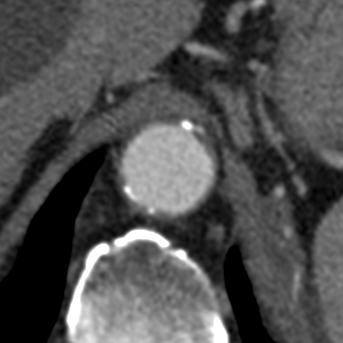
Axial CT angiography image of the aorta.
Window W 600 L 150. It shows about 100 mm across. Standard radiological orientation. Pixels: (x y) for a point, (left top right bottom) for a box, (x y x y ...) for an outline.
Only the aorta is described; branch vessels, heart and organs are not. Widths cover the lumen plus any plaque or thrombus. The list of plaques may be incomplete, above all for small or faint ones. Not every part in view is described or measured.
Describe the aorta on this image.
Aorta outline (177 120 188 120 198 130 198 144 210 158 210 180 182 211 146 211 123 195 123 185 128 181 123 160 128 148 144 132 170 127): single lumen, without aneurysm or stenosis, measuring 28 by 25 mm. Calcified plaque: (127 189), on the right posterior side; (186 125), along the left anterior wall.